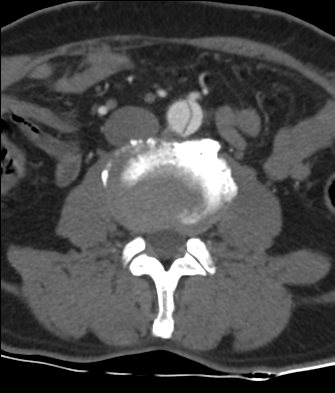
Transverse CT angiogram image through the abdomen.
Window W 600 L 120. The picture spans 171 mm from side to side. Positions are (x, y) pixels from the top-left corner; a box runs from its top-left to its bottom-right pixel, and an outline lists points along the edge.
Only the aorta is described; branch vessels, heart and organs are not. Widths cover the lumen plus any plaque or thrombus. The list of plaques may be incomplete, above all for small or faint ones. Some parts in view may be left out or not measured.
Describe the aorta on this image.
Abdominal aorta outline (188, 98) (193, 98) (199, 106) (201, 122) (192, 133) (181, 135) (169, 126) (168, 113) (176, 102): dissection, 19 x 17 mm. True lumen: outline (179, 101) (186, 102) (190, 113) (188, 123) (181, 133) (173, 130) (169, 126) (168, 120) (170, 108), on the right side. False lumen: outline (190, 98) (193, 98) (201, 110) (201, 122) (192, 133) (185, 135) (193, 112) (187, 101), on the left side, near 260 HU.